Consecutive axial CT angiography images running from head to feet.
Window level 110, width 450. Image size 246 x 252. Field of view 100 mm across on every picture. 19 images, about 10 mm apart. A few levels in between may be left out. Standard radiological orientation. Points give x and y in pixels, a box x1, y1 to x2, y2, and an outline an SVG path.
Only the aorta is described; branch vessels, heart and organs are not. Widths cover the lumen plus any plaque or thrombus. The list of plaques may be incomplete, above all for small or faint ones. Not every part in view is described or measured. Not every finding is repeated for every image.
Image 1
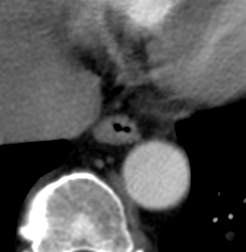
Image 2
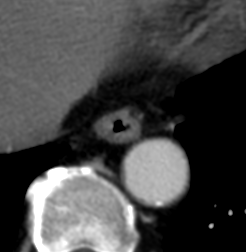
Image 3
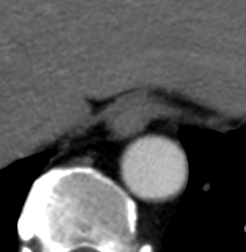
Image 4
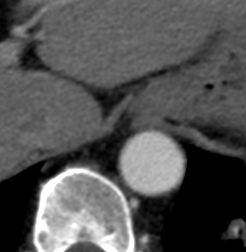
Image 3. Aorta outline M144 139L166 141L183 157V179L172 193L142 196L127 182L124 176L127 153Z: no aneurysm, dissection or stenosis, diameter about 24 mm.
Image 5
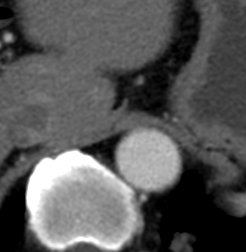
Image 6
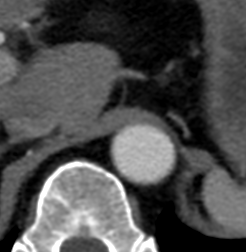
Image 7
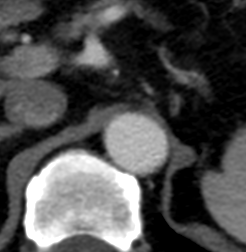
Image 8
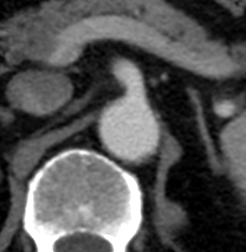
Image 6. Aorta outline M134 126L156 129L173 146L171 163L156 178L136 179L126 175L117 166L114 154L116 138L127 128Z: not aneurysmal, dissected or narrowed, 24 x 22 mm.
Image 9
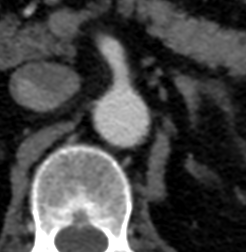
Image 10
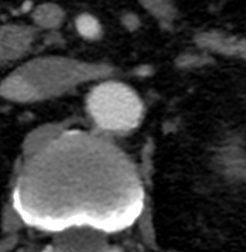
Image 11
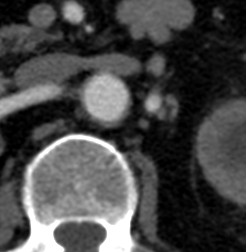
Image 9. Aorta outline M116 86H127L145 107V129L133 143H114L98 127V103Z: not aneurysmal, dissected or narrowed, about 22 mm across.
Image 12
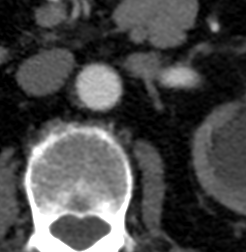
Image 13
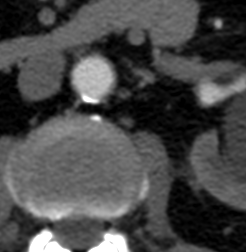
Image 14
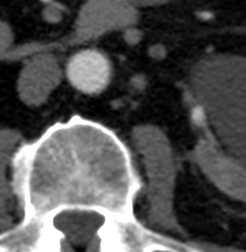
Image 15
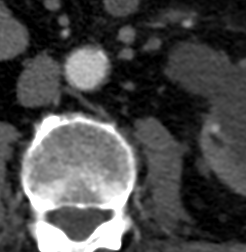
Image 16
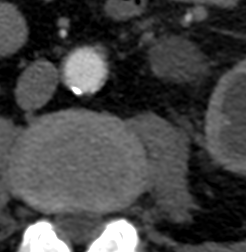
Image 16. Abdominal aorta outline M76 45H93L107 57V80L93 92L77 94L61 77V60Z: not aneurysmal, dissected or narrowed, diameter about 20 mm. Contrast-filled lumen: (x=85, y=69). Non-calcified plaque or thrombus: (x=102, y=57), on the left anterior side. Wall calcification: (x=76, y=90), along the posterior wall.
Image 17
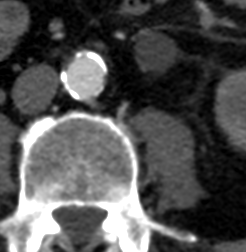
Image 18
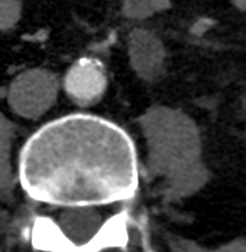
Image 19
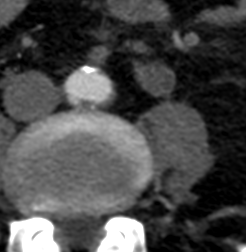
Image 17. Abdominal aorta outline M76 52L96 53L107 67L105 88L88 99H75L61 82V65Z: not aneurysmal, dissected or narrowed, about 20 mm across. Contrast-filled lumen: (x=85, y=77). Non-calcified plaque or thrombus: (x=68, y=62), on the right anterior side. Wall calcification: (x=63, y=77), on the right posterior side; (x=94, y=56), on the left anterior side.
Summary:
No aneurysm, dissection or stenosis on these images. Atherosclerosis, with calcified plaque and non-calcified plaque or thrombus.